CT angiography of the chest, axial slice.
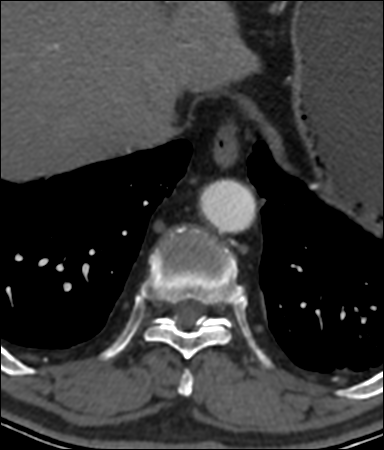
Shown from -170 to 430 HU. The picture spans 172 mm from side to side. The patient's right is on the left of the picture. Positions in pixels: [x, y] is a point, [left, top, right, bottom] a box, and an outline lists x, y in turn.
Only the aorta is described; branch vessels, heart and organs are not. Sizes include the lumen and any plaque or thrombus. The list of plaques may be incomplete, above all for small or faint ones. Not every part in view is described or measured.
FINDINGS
Descending thoracic aorta [203, 182, 254, 230]: no aneurysm, dissection or stenosis, 24 x 22 mm. Patent lumen: about 250 HU.
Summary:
No aneurysm, dissection or stenosis here.